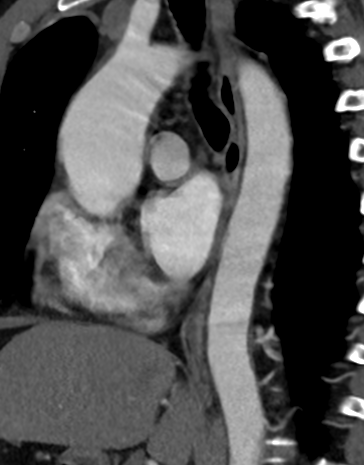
Oblique sagittal (candy-cane) CT angiography reformat of the thoracic aorta.
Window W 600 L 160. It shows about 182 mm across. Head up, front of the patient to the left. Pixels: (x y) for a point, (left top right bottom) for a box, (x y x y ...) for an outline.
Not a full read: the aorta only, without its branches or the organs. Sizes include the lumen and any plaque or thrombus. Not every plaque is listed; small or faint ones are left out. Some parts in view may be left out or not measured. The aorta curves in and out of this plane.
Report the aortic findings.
Aorta from the ascending part to the arch: outline (133 37 147 37 150 47 169 47 178 52 179 65 147 114 137 182 110 212 87 211 75 196 65 166 62 127 81 90 111 60 122 41)
- finding: wider than usual in the ascending part
- size: up to about 40 mm wide on this picture
Descending aorta: outline (249 64 264 73 281 102 288 134 288 172 252 287 245 332 252 334 249 359 252 375 259 381 254 383 262 418 256 464 232 464 228 424 208 354 209 316 247 166 248 129 240 81 241 67)
- finding: not aneurysmal, dissected or narrowed
- size: only partly in this plane